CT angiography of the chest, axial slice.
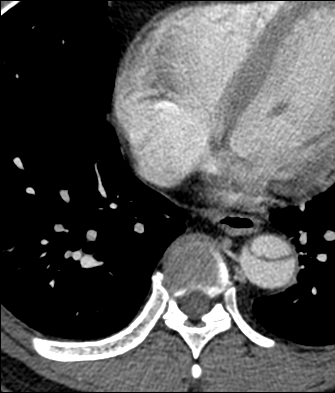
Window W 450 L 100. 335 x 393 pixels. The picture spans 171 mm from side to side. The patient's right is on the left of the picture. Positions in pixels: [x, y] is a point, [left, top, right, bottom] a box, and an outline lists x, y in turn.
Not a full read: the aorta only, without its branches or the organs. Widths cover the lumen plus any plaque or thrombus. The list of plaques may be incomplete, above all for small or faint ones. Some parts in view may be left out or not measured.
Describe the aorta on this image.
[{"segment": "descending aorta", "location": "outline [259, 236, 277, 237, 290, 249, 291, 256, 294, 258, 294, 270, 283, 285, 263, 287, 238, 275, 242, 251]", "finding": "dissected, with a true and a false lumen", "size": "about 28 mm across", "true lumen": "outline [259, 236, 279, 238, 289, 247, 290, 252, 281, 254, 279, 257, 266, 257, 263, 254, 254, 256, 250, 248, 252, 242], on the anterior side", "false lumen": "outline [241, 257, 256, 257, 266, 262, 293, 259, 294, 270, 283, 285, 263, 287, 251, 281, 244, 274, 240, 262], along the posterior wall, near 200 HU"}]